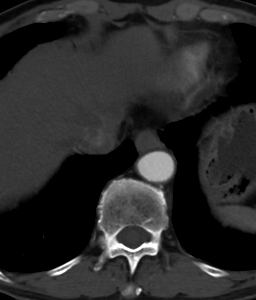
CT angiogram of the aorta, axial slice.
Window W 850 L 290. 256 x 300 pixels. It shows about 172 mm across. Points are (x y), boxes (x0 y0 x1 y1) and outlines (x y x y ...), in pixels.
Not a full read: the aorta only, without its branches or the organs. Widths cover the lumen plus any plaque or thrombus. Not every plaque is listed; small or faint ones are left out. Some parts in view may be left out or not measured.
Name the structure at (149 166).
Lumen of the aorta.
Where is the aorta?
Outline (153 152 163 152 167 154 172 161 172 171 166 179 148 180 139 170 139 161).
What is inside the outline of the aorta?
Lumen: about 430 HU.
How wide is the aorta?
23 x 19 mm.
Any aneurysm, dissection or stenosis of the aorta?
Single lumen, without aneurysm or stenosis.